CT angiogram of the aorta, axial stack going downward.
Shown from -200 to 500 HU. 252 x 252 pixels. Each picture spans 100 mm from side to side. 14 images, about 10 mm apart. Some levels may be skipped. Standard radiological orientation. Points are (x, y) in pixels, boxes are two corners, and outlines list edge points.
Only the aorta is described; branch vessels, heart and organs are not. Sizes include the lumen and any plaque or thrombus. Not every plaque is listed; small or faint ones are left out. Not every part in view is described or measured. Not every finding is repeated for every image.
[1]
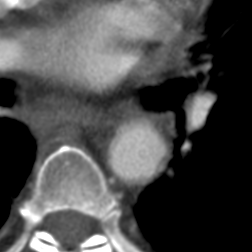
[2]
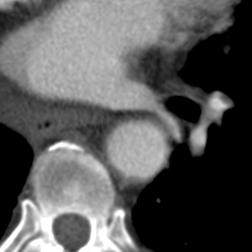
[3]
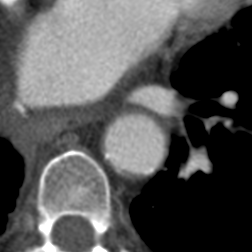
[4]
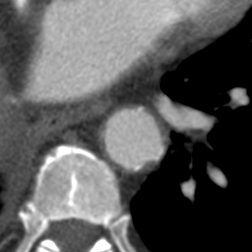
Image 2. Descending aorta (105, 123)-(165, 178): not aneurysmal, dissected or narrowed, measuring 25 by 22 mm. Non-calcified wall material: (115, 171), on the right posterior side.
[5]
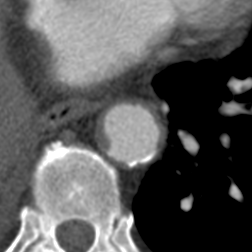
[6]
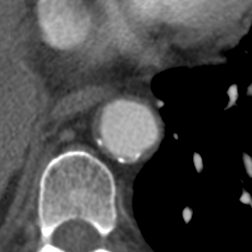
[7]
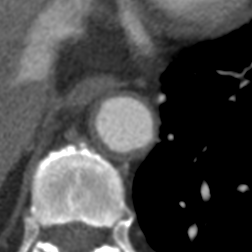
Image 6. Descending aorta (93, 95)-(161, 163): not aneurysmal, dissected or narrowed, measuring 27 by 27 mm. Lumen: (127, 126). Non-calcified wall material: (97, 129), on the right side; (139, 101), along the left anterior wall.
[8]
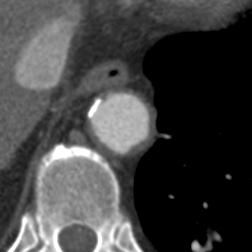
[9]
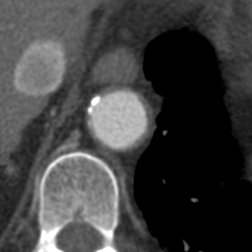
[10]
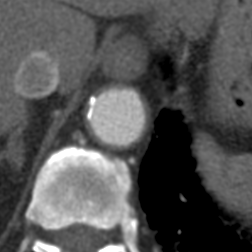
Image 8. Descending aorta (86, 88)-(153, 155): not aneurysmal, dissected or narrowed, 27 x 27 mm. Lumen: (121, 122). Non-calcified wall material: (97, 141), along the right posterior wall; (150, 123), on the left side. Calcified plaque: (93, 109), on the right anterior side.
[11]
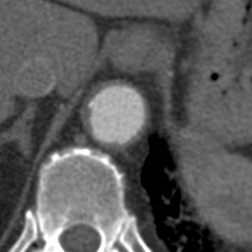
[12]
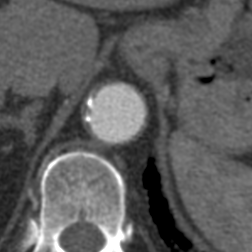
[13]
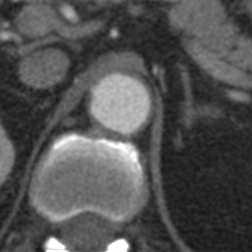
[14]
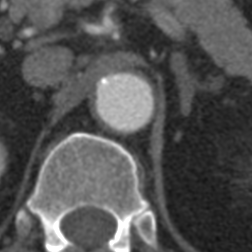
Image 11. Descending aorta (85, 81)-(143, 146): single lumen, without aneurysm or stenosis, diameter about 25 mm. Lumen: (117, 113). Non-calcified wall material: (94, 93), on the right anterior side; (115, 143), on the posterior side.
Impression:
No aneurysm, dissection or stenosis on these images. Calcified and non-calcified wall material.